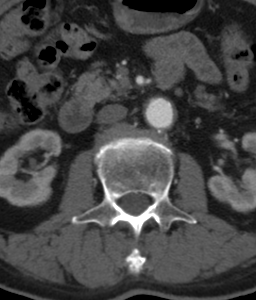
CT angiogram of the abdomen, axial slice.
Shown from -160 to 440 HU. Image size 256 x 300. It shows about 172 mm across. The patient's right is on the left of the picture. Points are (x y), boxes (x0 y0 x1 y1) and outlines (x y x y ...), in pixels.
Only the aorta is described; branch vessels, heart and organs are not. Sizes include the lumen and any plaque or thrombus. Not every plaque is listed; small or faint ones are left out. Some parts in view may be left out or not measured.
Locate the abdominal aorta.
Outline (154 97 165 98 176 108 176 122 168 130 156 131 150 128 143 120 143 106 149 99).
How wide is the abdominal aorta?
Diameter about 24 mm.
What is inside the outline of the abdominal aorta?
Lumen: outline (158 98 167 101 170 104 172 112 171 122 165 127 156 127 152 125 146 115 147 108 151 101). Non-calcified plaque or thrombus: outline (172 103 177 111 176 122 170 129 161 131 161 128 165 128 172 122), along the left wall.
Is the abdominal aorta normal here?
Not aneurysmal, dissected or narrowed.